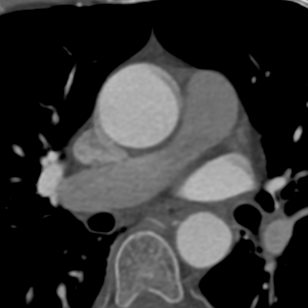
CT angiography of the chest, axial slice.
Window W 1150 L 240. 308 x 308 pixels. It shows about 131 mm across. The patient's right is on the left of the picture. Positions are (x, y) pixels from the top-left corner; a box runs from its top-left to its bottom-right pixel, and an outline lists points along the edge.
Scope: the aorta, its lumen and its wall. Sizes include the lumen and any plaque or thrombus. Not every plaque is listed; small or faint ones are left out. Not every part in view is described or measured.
Findings:
Ascending aorta (94, 63)-(180, 147): slightly wide (borderline), with no dissection or stenosis, measuring 39 by 34 mm.
Descending thoracic aorta (176, 211)-(231, 267): no aneurysm, dissection or stenosis, measuring 24 by 23 mm. Contrast-filled lumen: about 420 HU.
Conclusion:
Borderline calibre of the ascending aorta.